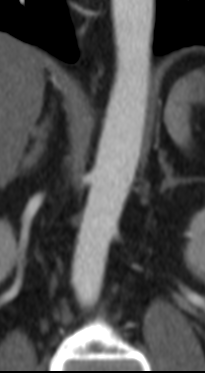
Coronal CT angiography reformat of the abdominal aorta.
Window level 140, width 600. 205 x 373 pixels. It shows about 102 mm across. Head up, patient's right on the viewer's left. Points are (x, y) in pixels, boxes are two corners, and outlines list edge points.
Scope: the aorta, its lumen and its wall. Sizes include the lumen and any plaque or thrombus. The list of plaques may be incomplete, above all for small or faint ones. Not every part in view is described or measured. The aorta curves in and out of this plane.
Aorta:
Aorta from the descending thoracic part to the abdominal part outline (112, 0) (152, 0) (146, 106) (140, 153) (126, 193) (127, 196) (116, 220) (116, 234) (107, 244) (97, 296) (93, 302) (81, 302) (72, 281) (76, 246) (87, 206) (87, 195) (91, 189) (88, 176) (96, 164) (118, 72) (118, 45): single lumen, without aneurysm or stenosis, greatest width here about 20 mm.
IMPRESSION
No aneurysm, dissection or stenosis here.